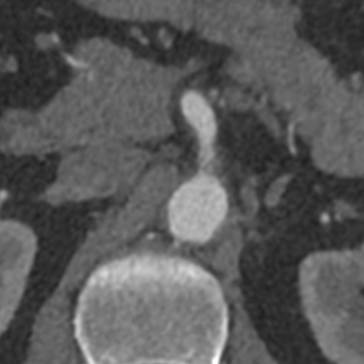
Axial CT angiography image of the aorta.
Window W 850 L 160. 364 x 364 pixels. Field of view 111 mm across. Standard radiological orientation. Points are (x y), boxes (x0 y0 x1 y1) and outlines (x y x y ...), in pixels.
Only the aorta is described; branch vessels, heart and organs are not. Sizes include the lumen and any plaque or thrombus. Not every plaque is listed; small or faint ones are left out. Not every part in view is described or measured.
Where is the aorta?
(169 173 226 241).
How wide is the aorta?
Short axis about 17 mm (oblique cut).
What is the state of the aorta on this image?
No aneurysm, dissection or stenosis.
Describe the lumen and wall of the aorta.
Lumen: near 310 HU.